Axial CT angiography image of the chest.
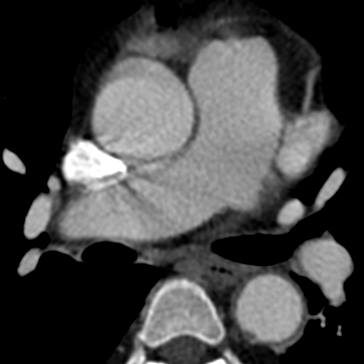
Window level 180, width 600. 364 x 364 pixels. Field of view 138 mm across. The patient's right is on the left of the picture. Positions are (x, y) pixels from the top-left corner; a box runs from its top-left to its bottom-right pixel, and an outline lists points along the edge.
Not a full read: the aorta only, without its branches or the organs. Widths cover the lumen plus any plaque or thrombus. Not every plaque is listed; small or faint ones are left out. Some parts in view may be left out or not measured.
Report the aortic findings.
Ascending aorta: (93, 62)-(193, 160)
- finding: slightly wide (borderline), with no dissection or stenosis
- size: about 38 mm across
- lumen: about 280 HU
Descending thoracic aorta: (233, 276)-(301, 340)
- finding: not aneurysmal, dissected or narrowed
- size: 26 x 24 mm